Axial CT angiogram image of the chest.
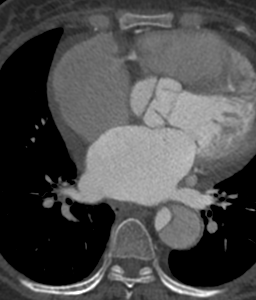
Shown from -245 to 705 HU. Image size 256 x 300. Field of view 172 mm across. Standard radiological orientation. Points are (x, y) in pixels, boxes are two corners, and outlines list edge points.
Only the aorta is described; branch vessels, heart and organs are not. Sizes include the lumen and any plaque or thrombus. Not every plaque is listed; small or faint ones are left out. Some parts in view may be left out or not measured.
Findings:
Descending aorta (154, 205)-(201, 247): dissected, with a true and a false lumen, 32 x 28 mm. True lumen: (163, 218), on the right anterior side, about 360 HU. False lumen: (183, 229), on the left posterior side, about 200 HU.
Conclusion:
Dissection of the descending aorta.